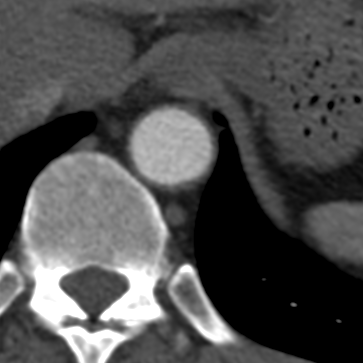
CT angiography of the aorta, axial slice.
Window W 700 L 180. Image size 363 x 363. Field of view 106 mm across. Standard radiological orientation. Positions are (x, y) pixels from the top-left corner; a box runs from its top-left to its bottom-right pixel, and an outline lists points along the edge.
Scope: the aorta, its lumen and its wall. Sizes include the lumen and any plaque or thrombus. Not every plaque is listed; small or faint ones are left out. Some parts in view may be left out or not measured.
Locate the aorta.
Outline (174, 105) (197, 108) (216, 133) (216, 161) (209, 178) (186, 189) (149, 185) (125, 159) (127, 136) (153, 112).
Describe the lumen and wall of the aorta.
Lumen: outline (173, 109) (183, 110) (204, 126) (211, 145) (209, 161) (195, 178) (158, 183) (139, 171) (132, 157) (132, 136) (153, 112). Non-calcified plaque or thrombus: outline (184, 105) (197, 108) (211, 122) (216, 133) (214, 140) (200, 120) (183, 109), on the left anterior side; outline (207, 164) (212, 167) (207, 180) (178, 189) (181, 181) (195, 179), on the left posterior side.
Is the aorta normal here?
Not aneurysmal, dissected or narrowed.
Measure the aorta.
Diameter about 26 mm.